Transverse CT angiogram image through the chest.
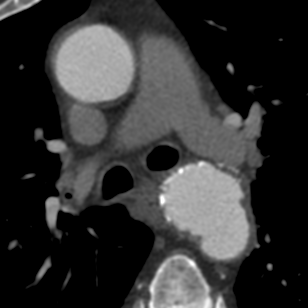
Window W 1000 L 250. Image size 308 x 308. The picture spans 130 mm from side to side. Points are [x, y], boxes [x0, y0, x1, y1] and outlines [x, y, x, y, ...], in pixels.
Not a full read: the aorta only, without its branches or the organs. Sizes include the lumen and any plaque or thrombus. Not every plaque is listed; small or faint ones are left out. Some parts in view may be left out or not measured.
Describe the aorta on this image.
Ascending aorta [58, 27, 131, 99]: single lumen, without aneurysm or stenosis, diameter about 31 mm.
Descending aorta [159, 160, 247, 258]: aneurysmal dilatation, about 33 mm wide, cut at a slant. Wall calcification: [162, 200], along the right anterior wall; [200, 164], on the anterior side.